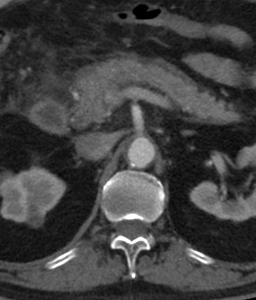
CT angiogram of the aorta, axial slice.
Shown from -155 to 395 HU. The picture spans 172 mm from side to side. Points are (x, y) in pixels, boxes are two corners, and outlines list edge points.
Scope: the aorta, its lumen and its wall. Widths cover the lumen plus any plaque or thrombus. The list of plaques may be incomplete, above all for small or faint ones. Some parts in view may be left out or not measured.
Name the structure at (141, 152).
Contrast-filled lumen of the aorta.
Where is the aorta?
(129, 138)-(153, 166).
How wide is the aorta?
20 x 16 mm.
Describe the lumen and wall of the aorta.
Contrast-filled lumen: about 210 HU. Calcified plaque: (133, 164), on the right posterior side.
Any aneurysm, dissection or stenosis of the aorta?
Single lumen, without aneurysm or stenosis.